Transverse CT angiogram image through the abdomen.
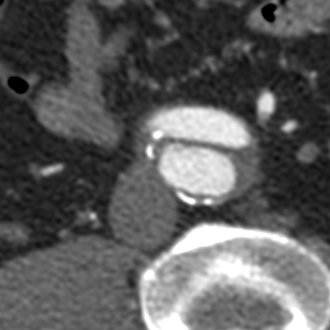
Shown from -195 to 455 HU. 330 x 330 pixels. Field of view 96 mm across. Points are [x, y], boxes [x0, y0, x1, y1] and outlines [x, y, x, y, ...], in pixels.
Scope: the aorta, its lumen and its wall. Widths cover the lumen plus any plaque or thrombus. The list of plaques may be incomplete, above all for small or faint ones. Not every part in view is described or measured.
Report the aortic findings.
Abdominal aorta [146, 105, 248, 196]: dissected, with a true and a false lumen, diameter about 29 mm. True lumen: outline [179, 105, 213, 107, 237, 117, 246, 126, 248, 143, 243, 148, 227, 148, 204, 143, 199, 136, 166, 137, 163, 127, 146, 132, 146, 122, 158, 110], along the anterior wall. False lumen: outline [175, 141, 188, 147, 207, 147, 233, 188, 225, 196, 190, 196, 169, 187, 157, 172, 157, 159, 159, 150], on the posterior side, about 370 HU.